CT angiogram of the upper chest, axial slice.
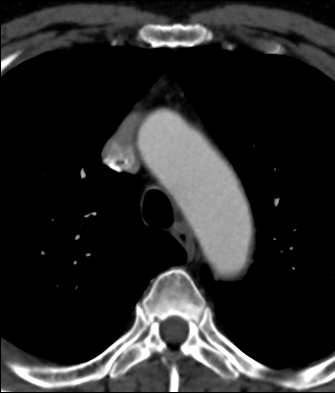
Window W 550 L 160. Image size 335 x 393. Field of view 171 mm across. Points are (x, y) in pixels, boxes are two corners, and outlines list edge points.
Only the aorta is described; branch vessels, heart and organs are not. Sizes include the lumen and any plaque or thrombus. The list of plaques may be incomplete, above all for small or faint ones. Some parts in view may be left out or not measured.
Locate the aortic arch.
Outline (159, 111) (168, 111) (176, 115) (187, 127) (196, 132) (226, 165) (236, 182) (236, 187) (247, 207) (249, 224) (244, 261) (236, 269) (220, 269) (210, 259) (185, 211) (179, 204) (179, 200) (144, 159) (143, 152) (139, 147) (139, 132) (147, 119).
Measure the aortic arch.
Seen along its length, about 30 mm in width.
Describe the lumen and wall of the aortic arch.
Patent lumen: near 240 HU.
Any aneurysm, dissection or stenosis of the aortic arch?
No aneurysm, dissection or stenosis.